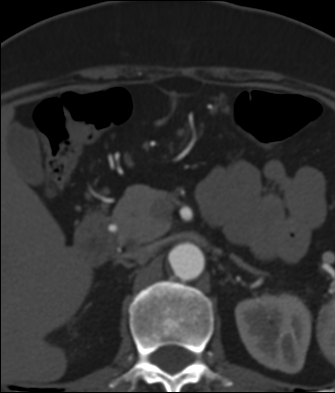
Transverse CT angiography image through the aorta.
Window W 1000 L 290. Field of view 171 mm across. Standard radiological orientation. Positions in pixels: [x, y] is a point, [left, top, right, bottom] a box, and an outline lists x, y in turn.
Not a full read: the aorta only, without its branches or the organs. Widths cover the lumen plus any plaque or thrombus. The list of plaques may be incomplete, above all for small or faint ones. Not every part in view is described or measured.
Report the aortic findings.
[{"segment": "aorta", "location": "[166, 244, 203, 279]", "finding": "no aneurysm, dissection or stenosis", "size": "measuring 20 by 18 mm", "lumen": "near 440 HU", "non-calcified plaque or thrombus": "[169, 268], on the right posterior side, about 40 HU"}]